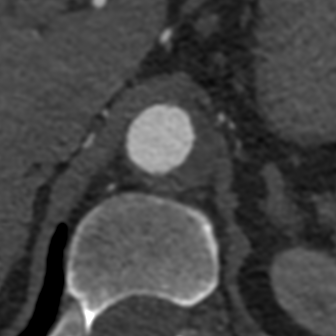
Axial CT angiography image of the aorta.
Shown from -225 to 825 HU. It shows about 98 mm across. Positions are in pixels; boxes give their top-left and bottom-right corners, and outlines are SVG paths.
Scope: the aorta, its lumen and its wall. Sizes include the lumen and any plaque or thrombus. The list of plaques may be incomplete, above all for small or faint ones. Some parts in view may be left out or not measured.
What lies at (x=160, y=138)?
True lumen of the aorta.
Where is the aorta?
x1=125 y1=104 x2=216 y2=190.
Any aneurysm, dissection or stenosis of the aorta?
Dissected, with a true and a false lumen.
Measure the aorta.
27 x 25 mm.
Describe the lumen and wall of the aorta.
True lumen: outline M153 104L183 108L195 134L186 160L165 174H151L137 167L125 148L132 120Z, along the right anterior wall. False lumen: outline M191 110L199 113L214 132L216 157L209 173L183 190H164L148 183L143 173L165 175L187 160L196 139Z, along the left posterior wall, near 40 HU.